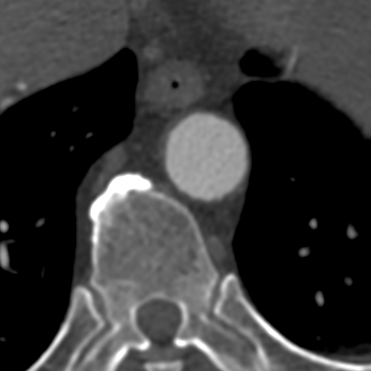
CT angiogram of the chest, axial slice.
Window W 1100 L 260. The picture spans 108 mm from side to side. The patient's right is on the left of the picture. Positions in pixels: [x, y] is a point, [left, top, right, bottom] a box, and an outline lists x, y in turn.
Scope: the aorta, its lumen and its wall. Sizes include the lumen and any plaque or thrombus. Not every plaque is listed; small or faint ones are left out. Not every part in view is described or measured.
FINDINGS
Descending aorta [165, 113, 246, 199]: not aneurysmal, dissected or narrowed, diameter about 25 mm. Lumen: about 390 HU.
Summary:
No aneurysm, dissection or stenosis here.